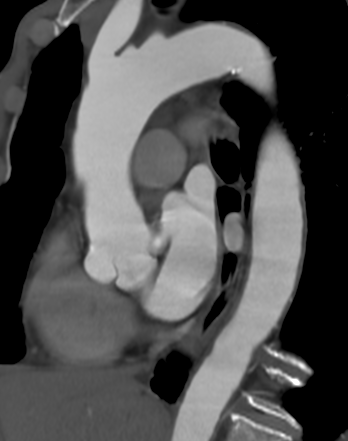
CT angiography, oblique sagittal view along the aortic arch.
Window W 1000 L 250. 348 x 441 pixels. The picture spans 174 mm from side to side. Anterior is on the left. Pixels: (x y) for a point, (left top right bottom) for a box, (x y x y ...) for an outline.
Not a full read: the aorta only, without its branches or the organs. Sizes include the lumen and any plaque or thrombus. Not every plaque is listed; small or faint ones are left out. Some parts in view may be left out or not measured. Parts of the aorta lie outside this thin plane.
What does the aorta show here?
Aorta from the ascending part to the arch: outline (219 21 258 41 268 59 268 87 220 73 163 98 129 158 130 188 144 217 85 218 86 189 74 170 72 139 91 49 123 44 113 54 120 56 155 34 172 39)
- finding: slightly wide in the ascending part (borderline), with no dissection or stenosis
- size: up to about 35 mm wide on this picture
- wall calcification: (233 71)
Aorta from the descending thoracic part to the diaphragm: outline (272 139 285 144 285 149 290 152 301 210 299 256 288 302 274 325 252 347 241 378 220 409 208 439 173 440 177 417 190 384 212 354 217 339 231 324 244 296 254 260 254 209 259 165)
- finding: single lumen, without aneurysm or stenosis
- size: greatest width here about 24 mm